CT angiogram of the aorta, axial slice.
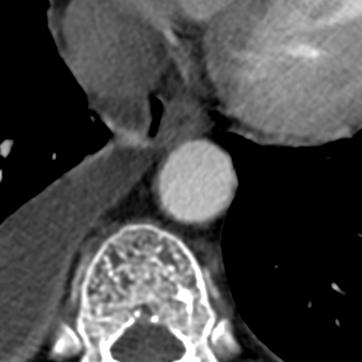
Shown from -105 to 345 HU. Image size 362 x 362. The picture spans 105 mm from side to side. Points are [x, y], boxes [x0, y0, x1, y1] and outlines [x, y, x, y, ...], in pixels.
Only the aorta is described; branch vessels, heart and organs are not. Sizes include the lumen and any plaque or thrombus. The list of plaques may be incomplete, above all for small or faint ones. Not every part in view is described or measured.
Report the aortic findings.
Aorta [159, 142, 234, 222]: single lumen, without aneurysm or stenosis, 24 x 22 mm.